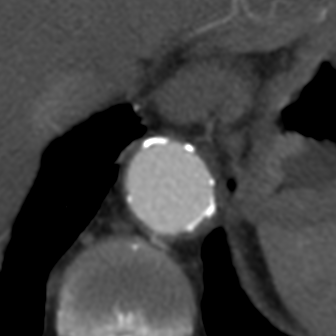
Axial CT angiography image of the aorta.
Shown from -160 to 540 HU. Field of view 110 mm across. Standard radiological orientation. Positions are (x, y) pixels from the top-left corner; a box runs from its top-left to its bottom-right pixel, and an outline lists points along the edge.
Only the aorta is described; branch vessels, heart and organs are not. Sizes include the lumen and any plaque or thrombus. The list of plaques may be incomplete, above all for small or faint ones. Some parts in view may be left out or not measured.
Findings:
Aorta outline (147, 137) (172, 137) (180, 143) (190, 143) (215, 176) (215, 212) (192, 231) (153, 235) (126, 203) (126, 171) (136, 146): wider than usual, about 31 mm across. Patent lumen: near 290 HU. Calcified plaque: (148, 142), on the right anterior side; (188, 147), on the left anterior side; (190, 226), along the left posterior wall; (210, 210), on the left posterior side; (211, 182), on the left side.
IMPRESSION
Mild dilatation of the aorta. Atherosclerosis, with calcified plaque.